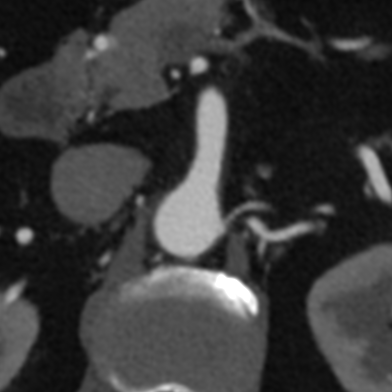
CT angiogram of the aorta, axial slice.
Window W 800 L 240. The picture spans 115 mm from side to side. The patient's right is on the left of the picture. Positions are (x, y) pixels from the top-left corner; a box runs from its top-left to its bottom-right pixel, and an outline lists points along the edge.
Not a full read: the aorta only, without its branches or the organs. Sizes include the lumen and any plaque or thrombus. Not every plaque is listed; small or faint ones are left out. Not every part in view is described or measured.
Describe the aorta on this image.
Aorta outline (183, 182) (200, 182) (218, 195) (221, 234) (197, 256) (176, 256) (167, 251) (153, 228) (160, 202): no aneurysm, dissection or stenosis, 23 x 20 mm.